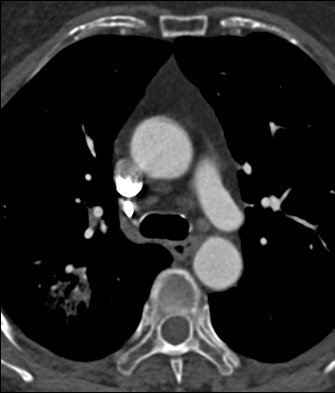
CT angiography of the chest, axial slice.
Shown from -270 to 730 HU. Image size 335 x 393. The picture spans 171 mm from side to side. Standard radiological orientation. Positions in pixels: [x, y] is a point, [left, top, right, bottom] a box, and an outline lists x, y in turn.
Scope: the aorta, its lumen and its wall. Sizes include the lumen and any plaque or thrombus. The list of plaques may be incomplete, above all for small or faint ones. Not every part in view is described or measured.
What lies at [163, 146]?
Contrast-filled lumen of the ascending aorta.
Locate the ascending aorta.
Outline [154, 117, 164, 117, 176, 123, 184, 130, 189, 140, 192, 156, 188, 168, 178, 176, 152, 177, 146, 172, 138, 172, 134, 167, 131, 156, 132, 137, 140, 123].
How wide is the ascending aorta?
Diameter about 32 mm.
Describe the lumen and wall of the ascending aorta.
Contrast-filled lumen: about 430 HU.
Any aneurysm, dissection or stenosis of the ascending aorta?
Single lumen, without aneurysm or stenosis.
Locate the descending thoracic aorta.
Outline [210, 237, 222, 237, 227, 240, 240, 257, 239, 275, 230, 285, 221, 289, 206, 285, 194, 270, 195, 254, 203, 242].
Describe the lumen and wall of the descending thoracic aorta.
Contrast-filled lumen: about 410 HU.
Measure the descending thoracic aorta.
Measuring 27 by 24 mm.
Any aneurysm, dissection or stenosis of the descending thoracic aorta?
Not aneurysmal, dissected or narrowed.